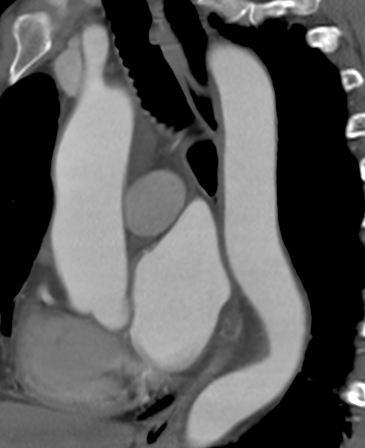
CT angiography, oblique sagittal view along the aortic arch.
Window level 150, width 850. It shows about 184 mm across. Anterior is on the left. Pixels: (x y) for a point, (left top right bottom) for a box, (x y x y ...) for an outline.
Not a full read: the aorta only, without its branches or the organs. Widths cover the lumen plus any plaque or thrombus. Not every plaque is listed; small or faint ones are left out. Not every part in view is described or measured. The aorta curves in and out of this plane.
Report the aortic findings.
Ascending aorta outline (94 86 121 90 131 107 131 134 120 180 119 200 122 249 125 261 58 261 53 245 53 228 58 205 56 199 58 193 54 179 56 174 53 172 56 169 54 161 60 147 58 145 60 138 74 115 80 99): no dissection or stenosis seen; the true width is hard to judge on this cut, greatest width here about 34 mm.
Descending aorta outline (222 47 251 57 269 84 274 228 302 307 303 331 295 367 280 390 214 440 196 446 188 428 202 392 214 381 261 364 271 355 267 323 238 279 228 254 227 134 211 62): not aneurysmal, dissected or narrowed, up to about 25 mm wide on this picture.